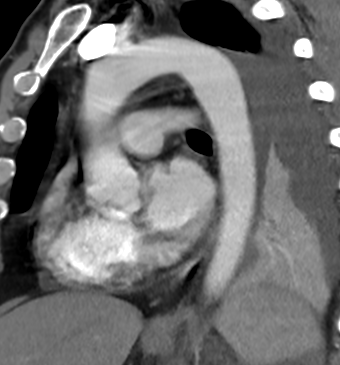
CT angiography, oblique sagittal view along the aortic arch.
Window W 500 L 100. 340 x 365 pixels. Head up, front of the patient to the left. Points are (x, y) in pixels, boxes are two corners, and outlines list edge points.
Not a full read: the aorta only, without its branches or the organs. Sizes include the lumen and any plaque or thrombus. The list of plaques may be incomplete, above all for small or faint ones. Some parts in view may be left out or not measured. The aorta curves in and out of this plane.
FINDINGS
Aorta from the ascending part to the descending thoracic part outline (166, 36) (225, 58) (240, 85) (250, 141) (256, 142) (250, 144) (253, 197) (243, 243) (231, 274) (215, 290) (208, 274) (226, 213) (225, 152) (214, 143) (217, 132) (195, 87) (177, 69) (140, 83) (105, 121) (90, 123) (80, 106) (95, 62) (110, 52) (140, 49) (129, 44): not aneurysmal, dissected or narrowed.
Impression:
No aneurysm, dissection or stenosis here.